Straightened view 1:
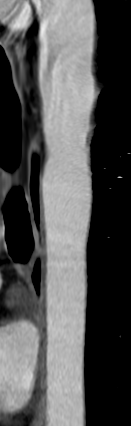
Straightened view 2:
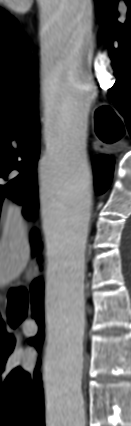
CT angiography: the aorta straightened along its center line, two perpendicular views.
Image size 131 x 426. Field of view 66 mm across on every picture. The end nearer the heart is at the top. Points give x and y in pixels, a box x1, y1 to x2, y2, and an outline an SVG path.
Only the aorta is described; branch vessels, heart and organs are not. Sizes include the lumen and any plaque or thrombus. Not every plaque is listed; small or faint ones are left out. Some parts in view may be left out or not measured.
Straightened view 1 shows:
Aorta from the ascending part to the descending thoracic part x1=32 y1=0 x2=96 y2=425: not aneurysmal, dissected or narrowed, up to about 27 mm wide on this picture.
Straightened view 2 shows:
Aorta from the ascending part to the descending thoracic part x1=37 y1=0 x2=96 y2=425: single lumen, without aneurysm or stenosis, up to about 26 mm wide on this picture.
Summary:
No aneurysm, dissection or stenosis here.